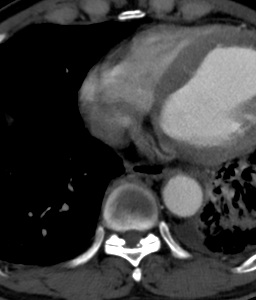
Axial CT angiography image of the chest.
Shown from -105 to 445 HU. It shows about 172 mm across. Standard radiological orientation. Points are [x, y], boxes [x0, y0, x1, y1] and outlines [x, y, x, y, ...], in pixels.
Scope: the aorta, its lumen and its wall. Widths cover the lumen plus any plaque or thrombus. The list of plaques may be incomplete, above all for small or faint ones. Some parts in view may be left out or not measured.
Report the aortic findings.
Descending thoracic aorta [164, 176, 201, 215]: single lumen, without aneurysm or stenosis, measuring 27 by 25 mm.